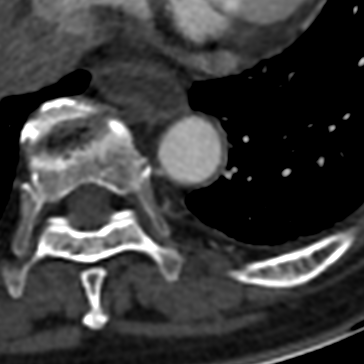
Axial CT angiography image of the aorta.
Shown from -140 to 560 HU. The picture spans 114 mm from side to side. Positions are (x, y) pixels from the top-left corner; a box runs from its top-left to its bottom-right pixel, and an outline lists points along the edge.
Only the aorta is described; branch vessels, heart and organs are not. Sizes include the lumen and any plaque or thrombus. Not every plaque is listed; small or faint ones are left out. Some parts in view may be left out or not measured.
Findings:
Aorta (159, 117)-(220, 183): no aneurysm, dissection or stenosis, 21 x 19 mm.
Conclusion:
No aneurysm, dissection or stenosis here.